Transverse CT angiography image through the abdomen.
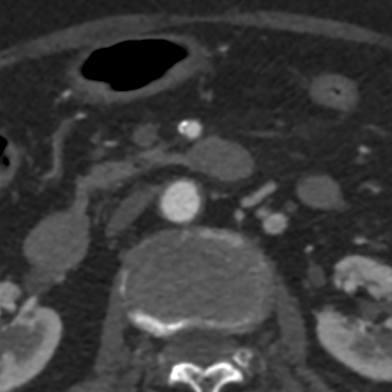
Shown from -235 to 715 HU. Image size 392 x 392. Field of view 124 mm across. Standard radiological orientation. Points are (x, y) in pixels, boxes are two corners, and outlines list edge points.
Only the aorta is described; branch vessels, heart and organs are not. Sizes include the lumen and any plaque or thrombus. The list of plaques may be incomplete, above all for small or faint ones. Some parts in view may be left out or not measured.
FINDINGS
Abdominal aorta outline (171, 177) (192, 177) (205, 190) (205, 212) (192, 225) (170, 225) (157, 211) (157, 191): single lumen, without aneurysm or stenosis, 16 x 16 mm. Patent lumen: outline (177, 181) (189, 181) (197, 189) (199, 207) (187, 221) (173, 221) (162, 210) (162, 196), about 420 HU.
IMPRESSION
No aneurysm, dissection or stenosis here.